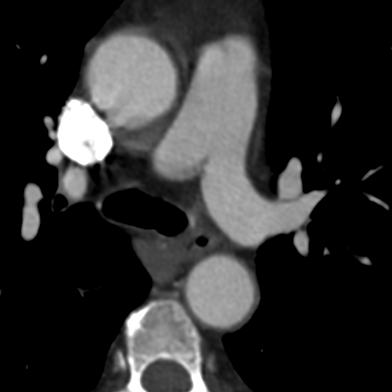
CT angiography of the chest, axial slice.
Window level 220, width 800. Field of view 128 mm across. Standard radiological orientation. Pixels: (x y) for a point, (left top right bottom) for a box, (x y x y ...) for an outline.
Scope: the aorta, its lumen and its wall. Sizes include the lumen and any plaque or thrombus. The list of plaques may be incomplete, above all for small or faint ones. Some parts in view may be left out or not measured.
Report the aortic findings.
Ascending aorta (88 34 175 126): not aneurysmal, dissected or narrowed, 30 x 28 mm.
Descending aorta (187 256 253 327): single lumen, without aneurysm or stenosis, measuring 23 by 22 mm. Lumen: near 320 HU.